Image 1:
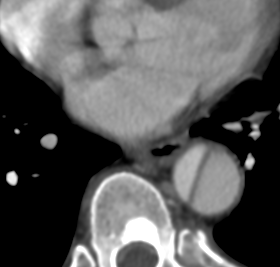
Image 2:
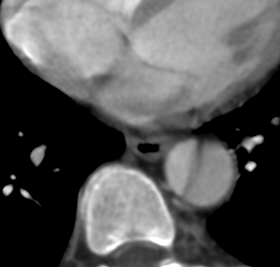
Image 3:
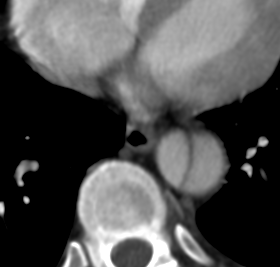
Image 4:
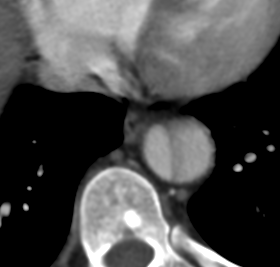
Axial CT angiogram series of the aorta from top to bottom.
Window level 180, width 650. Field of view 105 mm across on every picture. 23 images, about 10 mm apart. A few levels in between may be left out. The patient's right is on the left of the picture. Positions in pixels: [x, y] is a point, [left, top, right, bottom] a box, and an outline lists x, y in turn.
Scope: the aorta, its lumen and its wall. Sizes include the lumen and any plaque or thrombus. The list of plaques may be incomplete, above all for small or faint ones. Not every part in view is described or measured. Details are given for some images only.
Image 1. Descending thoracic aorta [174, 146, 239, 213]: dissection, about 25 mm across. True lumen: [186, 171], along the right anterior wall. False lumen: [217, 186], on the left posterior side, about 250 HU.
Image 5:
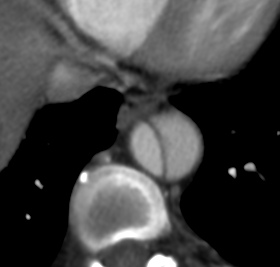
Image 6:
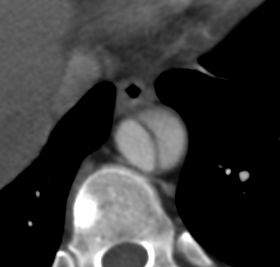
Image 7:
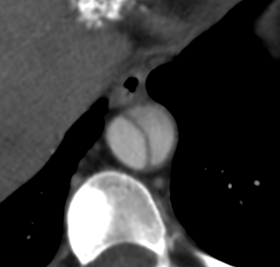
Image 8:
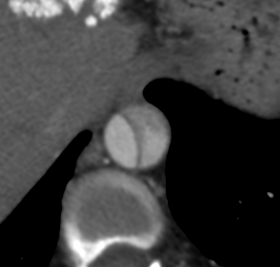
Image 7. Aorta [108, 108, 171, 166]: dissected, with a true and a false lumen, diameter about 23 mm. True lumen: [127, 142], along the right posterior wall. False lumen: [157, 128], along the left wall, about 240 HU.
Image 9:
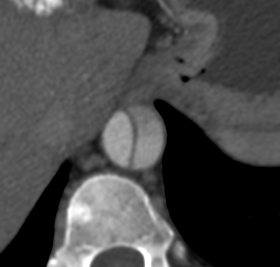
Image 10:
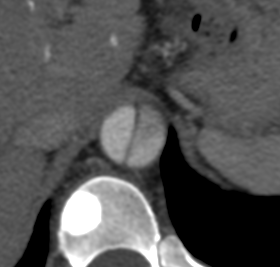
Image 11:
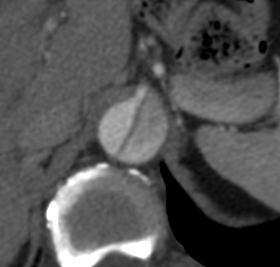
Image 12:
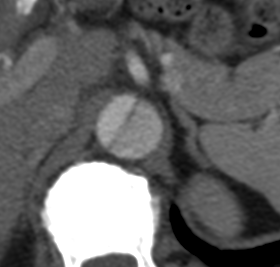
Image 11. Aorta [99, 96, 166, 163]: dissection, with two lumens, 27 x 24 mm. True lumen: [115, 125], on the right side. False lumen: [146, 139], on the left side, near 190 HU.
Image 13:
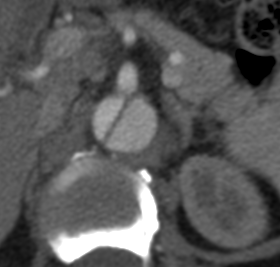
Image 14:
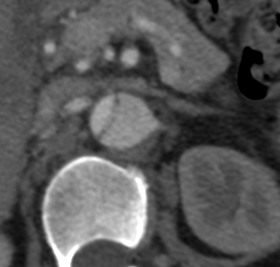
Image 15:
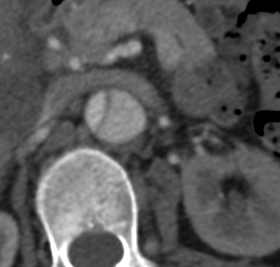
Image 14. Abdominal aorta [92, 96, 152, 147]: dissection, with two lumens, 23 x 20 mm. True lumen: [102, 113], along the right wall. False lumen: [129, 127], along the left wall, near 220 HU.
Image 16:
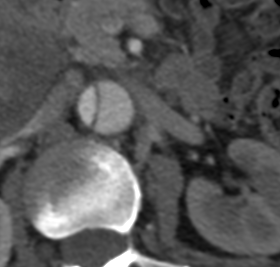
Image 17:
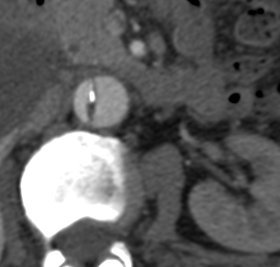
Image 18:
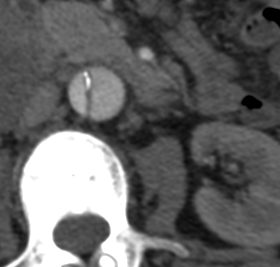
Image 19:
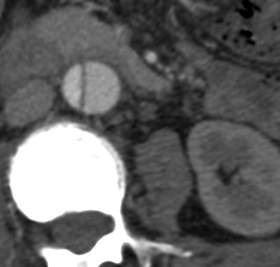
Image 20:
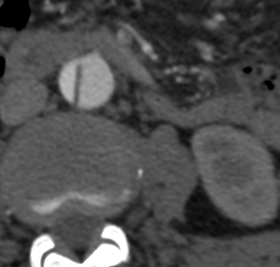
Image 17. Abdominal aorta [74, 76, 126, 125]: dissection, with two lumens, 20 x 19 mm. True lumen: [80, 101], along the right wall. False lumen: [111, 102], along the left wall, near 240 HU. Wall calcification: [92, 96], on the right anterior side.
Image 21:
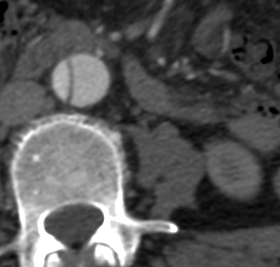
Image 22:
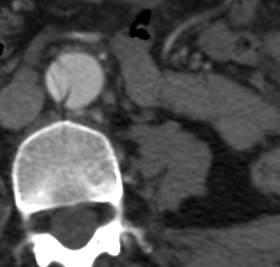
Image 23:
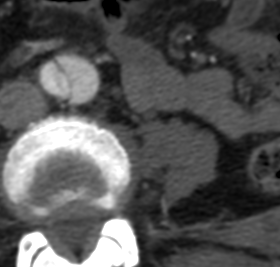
Image 22. Abdominal aorta [45, 53, 101, 107]: dissection, measuring 21 by 20 mm. True lumen: [56, 81], along the right wall. False lumen: [83, 77], on the left side, about 260 HU.
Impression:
Dissection of the descending thoracic aorta and abdominal aorta, seen from images 1 to 23, widest on image 2 (short axis about 24 mm). Calcified plaque.